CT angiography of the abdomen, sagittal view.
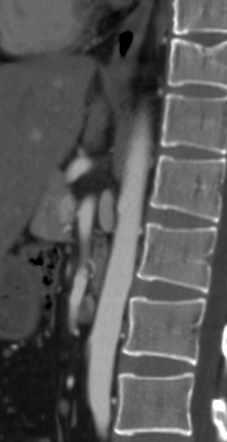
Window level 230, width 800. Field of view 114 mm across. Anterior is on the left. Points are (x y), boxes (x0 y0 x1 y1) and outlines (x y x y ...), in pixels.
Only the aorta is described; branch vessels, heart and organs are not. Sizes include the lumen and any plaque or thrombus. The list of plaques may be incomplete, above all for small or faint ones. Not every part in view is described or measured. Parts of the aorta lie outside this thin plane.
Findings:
Abdominal aorta outline (138 126 145 126 147 132 147 167 139 216 141 230 137 235 133 274 121 309 117 338 111 358 107 407 93 407 89 386 92 336 119 223 118 204 123 187 124 171 131 142): normal, cut off-center by this plane.
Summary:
Normal aorta here.